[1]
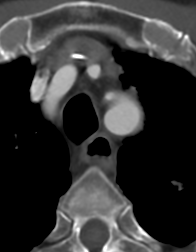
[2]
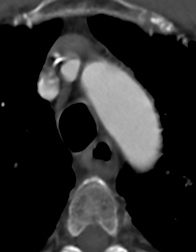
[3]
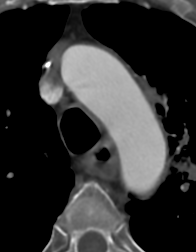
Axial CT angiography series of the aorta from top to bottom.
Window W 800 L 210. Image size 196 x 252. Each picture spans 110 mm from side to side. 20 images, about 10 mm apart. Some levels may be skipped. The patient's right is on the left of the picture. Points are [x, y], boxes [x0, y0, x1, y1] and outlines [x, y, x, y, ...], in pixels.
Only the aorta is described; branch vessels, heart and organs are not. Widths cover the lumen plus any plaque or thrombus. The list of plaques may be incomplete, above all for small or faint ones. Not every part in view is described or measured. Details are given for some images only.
Image 1. Aortic arch [104, 92, 140, 134]: not aneurysmal, dissected or narrowed, cut off-center by this plane.
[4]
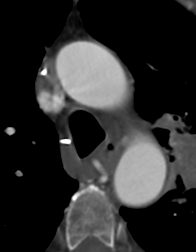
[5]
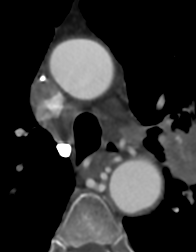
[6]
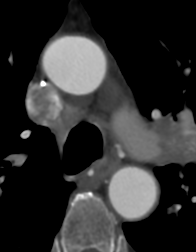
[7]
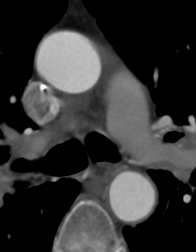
Image 4. Ascending aorta [55, 41, 128, 109]: single lumen, without dissection or stenosis; this cut does not show the true width, about 34 mm wide, cut at a slant. Descending thoracic aorta [114, 136, 166, 205]: not aneurysmal, dissected or narrowed, short axis about 29 mm (oblique cut).
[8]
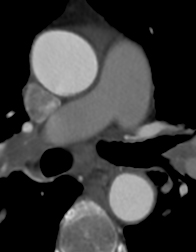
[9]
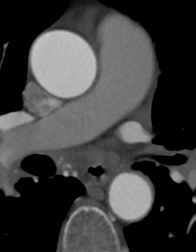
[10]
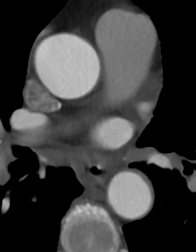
Image 10. Proximal ascending aorta [34, 33, 99, 98]: borderline calibre; not dissected or narrowed, about 37 mm across. Descending thoracic aorta [108, 171, 152, 218]: not aneurysmal, dissected or narrowed, measuring 28 by 25 mm.
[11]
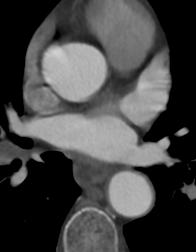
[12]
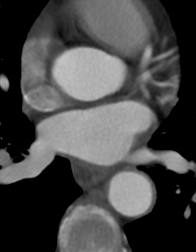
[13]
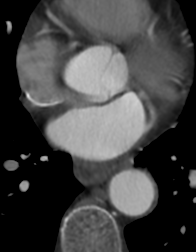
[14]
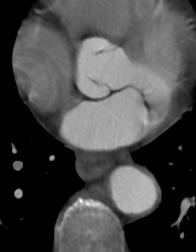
Image 13. Descending thoracic aorta [109, 169, 154, 216]: not aneurysmal, dissected or narrowed, diameter about 27 mm.
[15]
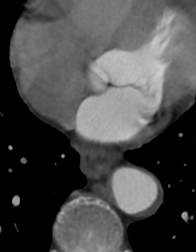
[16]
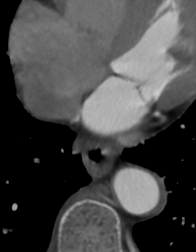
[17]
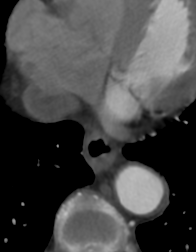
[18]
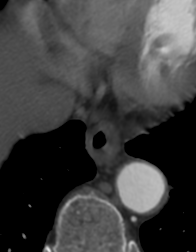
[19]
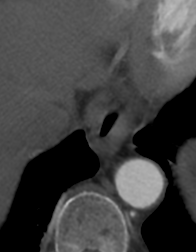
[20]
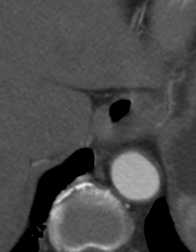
Image 17. Descending thoracic aorta [115, 165, 164, 214]: not aneurysmal, dissected or narrowed, about 28 mm across.
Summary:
Mild dilatation of the descending thoracic aorta, seen on image 5. Borderline calibre of the ascending aorta, seen from images 5 to 11. No dissection or stenosis on these images. Atherosclerosis, with non-calcified plaque or thrombus.